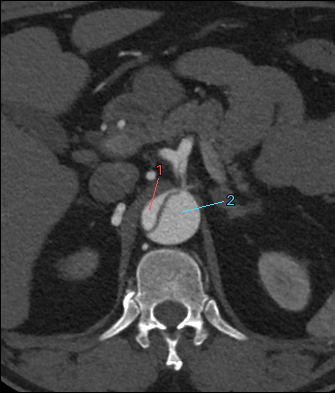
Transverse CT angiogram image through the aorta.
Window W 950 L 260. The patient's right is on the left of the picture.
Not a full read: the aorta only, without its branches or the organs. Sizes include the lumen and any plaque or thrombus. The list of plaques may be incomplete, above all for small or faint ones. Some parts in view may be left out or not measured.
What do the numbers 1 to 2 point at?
1. True lumen of the aorta.
2. False lumen of the aorta.
Dissection of the aorta.